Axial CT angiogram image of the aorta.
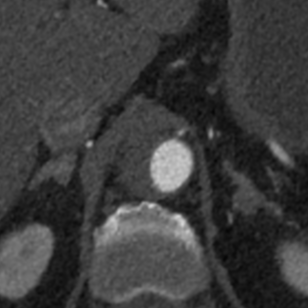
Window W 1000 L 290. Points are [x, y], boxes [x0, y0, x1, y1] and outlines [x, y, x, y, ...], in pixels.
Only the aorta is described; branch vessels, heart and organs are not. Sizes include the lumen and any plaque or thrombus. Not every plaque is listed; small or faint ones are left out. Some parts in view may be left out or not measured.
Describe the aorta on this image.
Aorta outline [168, 140, 180, 142, 192, 154, 192, 166, 187, 178, 173, 190, 156, 196, 140, 198, 131, 194, 120, 178, 124, 158, 137, 149, 153, 149]: dissection. True lumen: outline [168, 140, 180, 142, 192, 154, 192, 166, 187, 178, 178, 187, 162, 192, 153, 183, 151, 160, 155, 149], along the left wall, near 510 HU. False lumen: outline [137, 149, 152, 149, 150, 178, 158, 191, 156, 196, 140, 198, 131, 194, 122, 183, 122, 162], on the right side, about 50 HU.